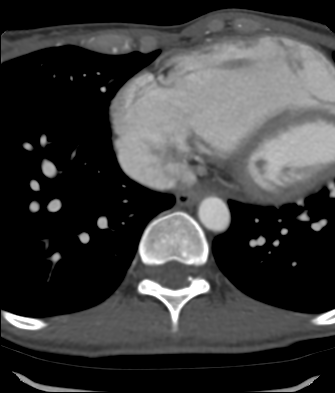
CT angiogram of the chest, axial slice.
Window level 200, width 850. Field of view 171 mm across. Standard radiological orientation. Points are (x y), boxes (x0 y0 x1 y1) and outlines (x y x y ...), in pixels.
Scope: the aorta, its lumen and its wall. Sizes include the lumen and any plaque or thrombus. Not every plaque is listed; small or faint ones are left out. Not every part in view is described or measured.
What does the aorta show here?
Descending thoracic aorta (199 197 228 230): normal, measuring 18 by 15 mm.